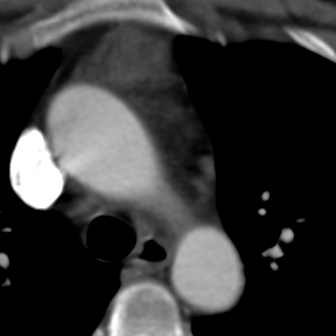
Transverse CT angiogram image through the chest.
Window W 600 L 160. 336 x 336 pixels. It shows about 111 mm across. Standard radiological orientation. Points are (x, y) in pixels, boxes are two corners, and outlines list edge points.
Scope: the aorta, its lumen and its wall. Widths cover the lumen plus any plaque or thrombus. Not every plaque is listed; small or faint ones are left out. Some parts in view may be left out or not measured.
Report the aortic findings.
Ascending aorta (49, 87)-(157, 197): normal, about 28 mm wide, cut at a slant.
Descending thoracic aorta (172, 228)-(238, 308): unremarkable, about 22 mm wide, cut at a slant.